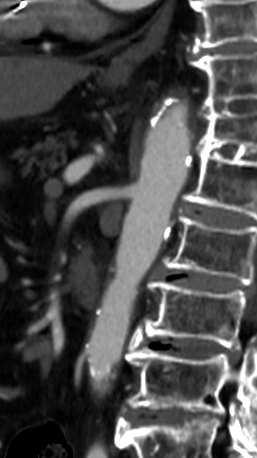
Sagittal CT angiogram reformat of the abdominal aorta.
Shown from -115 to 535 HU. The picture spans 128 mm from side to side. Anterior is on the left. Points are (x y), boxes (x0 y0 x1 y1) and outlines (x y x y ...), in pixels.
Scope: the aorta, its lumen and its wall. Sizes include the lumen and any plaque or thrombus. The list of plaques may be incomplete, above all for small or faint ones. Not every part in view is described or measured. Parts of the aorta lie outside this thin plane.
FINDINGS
Abdominal aorta outline (169 97 179 100 190 120 190 165 168 213 168 236 135 286 116 376 108 386 97 386 86 343 111 285 108 275 122 244 131 189 140 181 151 120): not aneurysmal, dissected or narrowed, up to about 22 mm wide on this picture. Non-calcified wall material: (112 277); (114 366); (188 122). Wall calcification: (98 312); (154 120); (167 231); (188 160).
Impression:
No aneurysm, dissection or stenosis here. Atherosclerosis, with calcified and non-calcified wall material.